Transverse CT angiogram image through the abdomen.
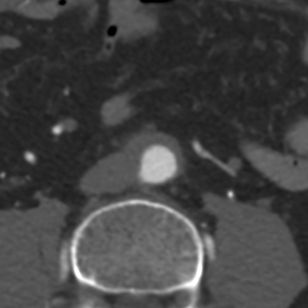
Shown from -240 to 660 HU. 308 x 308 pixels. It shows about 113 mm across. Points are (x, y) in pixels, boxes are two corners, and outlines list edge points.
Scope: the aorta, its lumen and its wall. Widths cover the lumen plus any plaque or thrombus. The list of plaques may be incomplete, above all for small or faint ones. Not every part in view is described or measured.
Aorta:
Abdominal aorta (127, 133)-(183, 185): non-enhancing thickening of the wall, measuring 22 by 20 mm. Lumen: (158, 164), 45% of the cross-section. Wall thickening: (138, 149), along the right anterior wall.
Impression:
Non-enhancing wall thickening of the abdominal aorta.